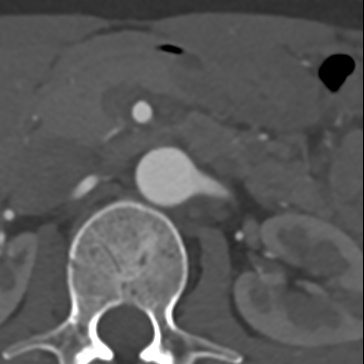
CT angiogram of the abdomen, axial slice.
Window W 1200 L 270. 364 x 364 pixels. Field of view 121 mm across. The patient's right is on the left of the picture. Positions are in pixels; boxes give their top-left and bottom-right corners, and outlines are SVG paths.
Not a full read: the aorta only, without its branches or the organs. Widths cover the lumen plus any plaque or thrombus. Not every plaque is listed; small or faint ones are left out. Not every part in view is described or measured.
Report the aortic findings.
Abdominal aorta outline M161 149L178 151L194 171V190L178 200L157 202L141 190L137 180L141 161Z: not aneurysmal, dissected or narrowed, 20 x 18 mm. Patent lumen: near 460 HU.